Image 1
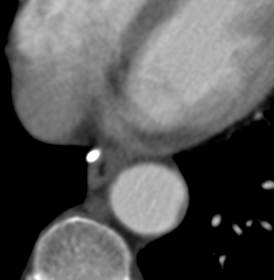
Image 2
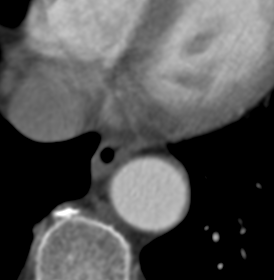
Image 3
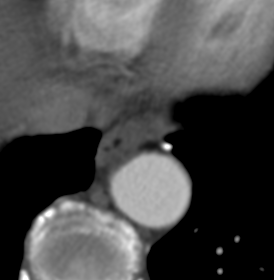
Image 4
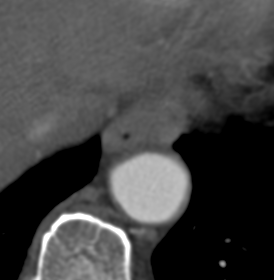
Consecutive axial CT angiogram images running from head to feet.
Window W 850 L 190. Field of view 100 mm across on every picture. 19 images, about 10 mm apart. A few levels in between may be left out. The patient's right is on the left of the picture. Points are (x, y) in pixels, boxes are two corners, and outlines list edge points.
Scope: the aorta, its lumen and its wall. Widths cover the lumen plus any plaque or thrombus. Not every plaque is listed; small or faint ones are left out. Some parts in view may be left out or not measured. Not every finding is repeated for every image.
Image 1. Descending aorta (112, 161)-(187, 236): not aneurysmal, dissected or narrowed, diameter about 27 mm.
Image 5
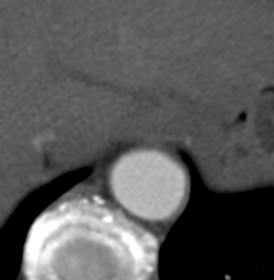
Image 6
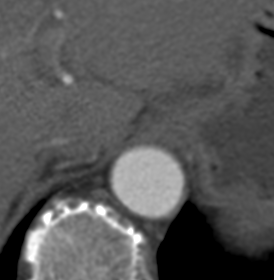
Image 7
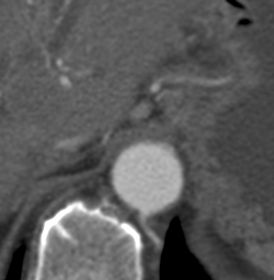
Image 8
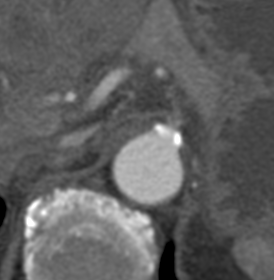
Image 6. Aorta (112, 148)-(181, 215): not aneurysmal, dissected or narrowed, measuring 26 by 24 mm.
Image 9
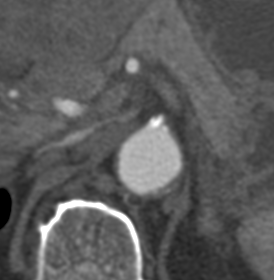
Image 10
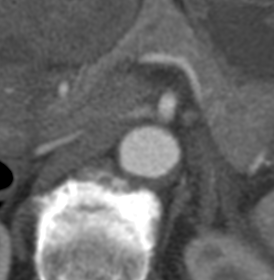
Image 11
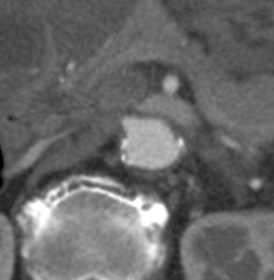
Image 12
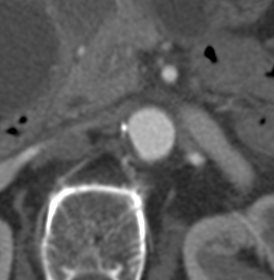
Image 10. Aorta (116, 128)-(178, 184): not aneurysmal, dissected or narrowed, 24 x 20 mm. Contrast-filled lumen: (148, 152). Non-calcified wall material: (152, 180), along the left posterior wall.
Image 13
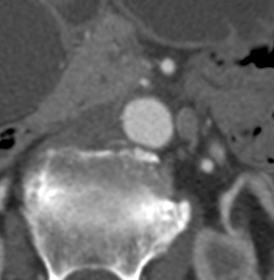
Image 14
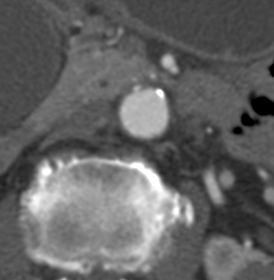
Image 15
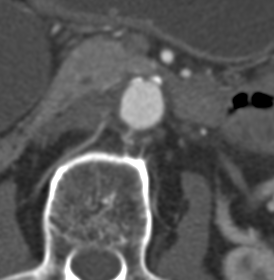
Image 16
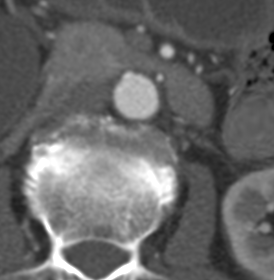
Image 13. Abdominal aorta (123, 99)-(170, 145): no aneurysm, dissection or stenosis, measuring 19 by 16 mm.
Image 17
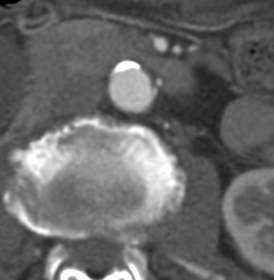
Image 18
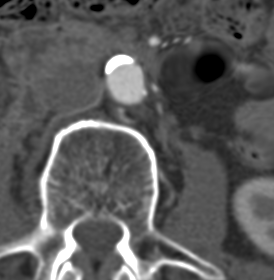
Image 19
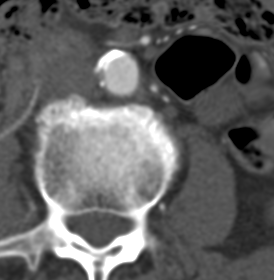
Image 19. Abdominal aorta (92, 47)-(137, 94): no aneurysm, dissection or stenosis, about 17 mm across. Contrast-filled lumen: (123, 77), on the left posterior side. Wall calcification: (114, 53), on the right anterior side.
Conclusion:
No dissection or stenosis on these images. Atherosclerosis, with calcified plaque and non-calcified plaque or thrombus.